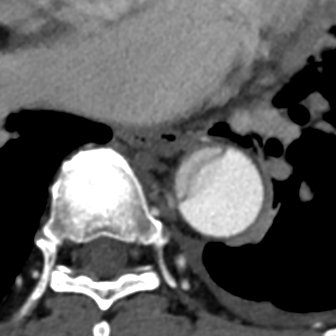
CT angiogram of the chest, axial slice.
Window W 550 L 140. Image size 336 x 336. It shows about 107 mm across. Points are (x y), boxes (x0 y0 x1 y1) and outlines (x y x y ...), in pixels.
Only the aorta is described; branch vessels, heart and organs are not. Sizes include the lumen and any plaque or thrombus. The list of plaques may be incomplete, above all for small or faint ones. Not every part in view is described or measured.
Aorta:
Descending thoracic aorta (176 148 272 242): dissection, with two lumens, about 31 mm across. True lumen: outline (203 148 218 148 219 155 196 175 192 184 192 207 182 214 180 203 186 194 178 195 176 177 180 167), on the right anterior side. False lumen: outline (229 148 242 152 257 169 263 188 261 208 236 233 206 233 186 220 195 203 193 184 197 175), near 340 HU. Non-calcified wall material: outline (246 150 255 152 268 172 272 218 259 237 236 242 228 235 250 224 258 216 264 199 260 173 245 154), on the left side.
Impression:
Dissection of the descending thoracic aorta.